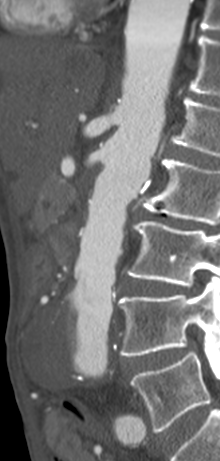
CT angiogram of the abdomen, sagittal view.
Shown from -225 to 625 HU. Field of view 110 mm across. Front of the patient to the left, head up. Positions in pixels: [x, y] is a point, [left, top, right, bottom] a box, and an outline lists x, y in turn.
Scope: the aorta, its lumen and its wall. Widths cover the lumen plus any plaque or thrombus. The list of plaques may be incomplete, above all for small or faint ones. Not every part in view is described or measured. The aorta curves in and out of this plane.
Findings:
Aorta from the descending thoracic part to the abdominal part outline [130, 0, 195, 0, 188, 5, 170, 74, 165, 118, 150, 158, 148, 188, 125, 208, 125, 232, 114, 266, 116, 286, 76, 284, 72, 266, 80, 253, 78, 233, 87, 224, 86, 199, 102, 166, 91, 162, 90, 156, 118, 128, 107, 124, 106, 117, 122, 94]: single lumen, without aneurysm or stenosis, up to about 28 mm wide on this picture. Wall calcification: [119, 100]; [146, 185].
Abdominal aorta [22, 281, 118, 386]: aneurysmal, greatest width here about 41 mm. Patent lumen: [93, 316]. Non-calcified plaque or thrombus: [50, 350]; [111, 338]. Wall calcification: [80, 378]; [113, 294]; [115, 346].
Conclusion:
Aneurysm of the abdominal aorta. Calcified and non-calcified wall material.